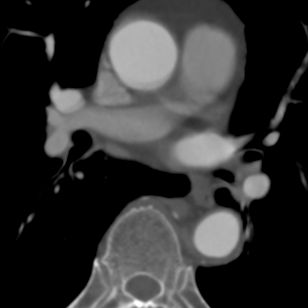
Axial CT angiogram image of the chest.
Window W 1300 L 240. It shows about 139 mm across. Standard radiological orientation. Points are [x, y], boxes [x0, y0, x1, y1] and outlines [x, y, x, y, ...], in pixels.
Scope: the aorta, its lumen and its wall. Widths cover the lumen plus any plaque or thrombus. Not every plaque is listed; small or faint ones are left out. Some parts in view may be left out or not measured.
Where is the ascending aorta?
[109, 20, 177, 89].
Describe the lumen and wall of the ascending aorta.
Lumen: near 490 HU.
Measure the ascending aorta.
About 32 mm across.
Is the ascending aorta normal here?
Not aneurysmal, dissected or narrowed.
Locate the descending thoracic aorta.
[194, 211, 239, 256].
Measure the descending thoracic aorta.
23 x 20 mm.
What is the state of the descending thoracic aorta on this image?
Single lumen, without aneurysm or stenosis.
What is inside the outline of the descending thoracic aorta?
Lumen: about 490 HU.